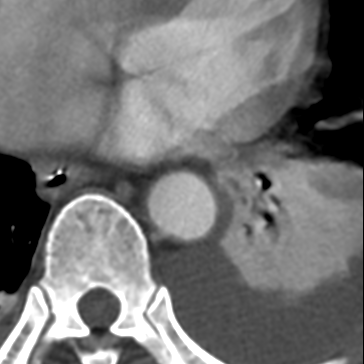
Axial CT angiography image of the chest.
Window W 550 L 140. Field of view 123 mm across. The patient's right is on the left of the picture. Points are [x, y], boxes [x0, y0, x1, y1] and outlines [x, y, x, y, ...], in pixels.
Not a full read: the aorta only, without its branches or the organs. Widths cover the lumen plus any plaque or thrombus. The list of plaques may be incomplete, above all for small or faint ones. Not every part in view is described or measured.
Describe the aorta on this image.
Descending thoracic aorta [149, 173, 215, 239]: not aneurysmal, dissected or narrowed, 24 x 22 mm.